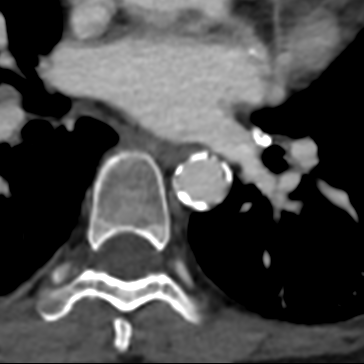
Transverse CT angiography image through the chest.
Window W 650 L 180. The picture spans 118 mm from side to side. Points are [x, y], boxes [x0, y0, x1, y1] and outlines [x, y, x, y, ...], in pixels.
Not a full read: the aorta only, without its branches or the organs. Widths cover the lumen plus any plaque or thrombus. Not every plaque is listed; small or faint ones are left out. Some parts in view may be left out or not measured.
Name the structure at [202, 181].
Contrast-filled lumen of the descending aorta.
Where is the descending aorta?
[173, 152, 232, 211].
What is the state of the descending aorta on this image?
Not aneurysmal, dissected or narrowed.
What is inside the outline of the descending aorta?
Contrast-filled lumen: outline [208, 159, 220, 163, 222, 178, 226, 180, 222, 197, 215, 204, 194, 202, 177, 183, 185, 162]. Wall calcification: [184, 197], on the right posterior side; [197, 156], along the anterior wall; [229, 177], on the left side.
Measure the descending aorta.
20 x 18 mm.